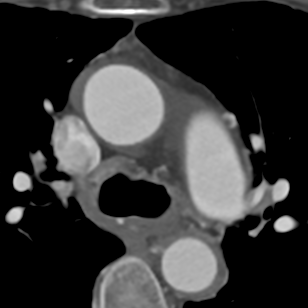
Axial CT angiogram image of the chest.
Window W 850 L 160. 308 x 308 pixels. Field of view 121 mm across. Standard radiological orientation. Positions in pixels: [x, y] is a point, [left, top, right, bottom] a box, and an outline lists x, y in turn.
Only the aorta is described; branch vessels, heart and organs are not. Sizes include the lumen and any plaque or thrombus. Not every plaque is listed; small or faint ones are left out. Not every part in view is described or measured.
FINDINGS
Ascending aorta outline [109, 66, 136, 69, 153, 83, 162, 100, 162, 118, 157, 128, 136, 142, 114, 143, 103, 138, 86, 116, 86, 85, 95, 73]: single lumen, without aneurysm or stenosis, diameter about 31 mm. Lumen: near 340 HU.
Descending thoracic aorta outline [178, 230, 199, 231, 216, 243, 222, 254, 222, 277, 215, 288, 207, 292, 181, 292, 168, 283, 163, 273, 165, 243]: not aneurysmal, dissected or narrowed, 27 x 24 mm. Lumen: [189, 265]. Non-calcified wall material: [195, 235], on the left anterior side, about 70 HU.
Impression:
No aneurysm, dissection or stenosis here. Atherosclerosis, with non-calcified plaque or thrombus.